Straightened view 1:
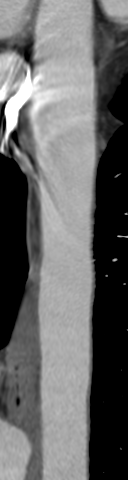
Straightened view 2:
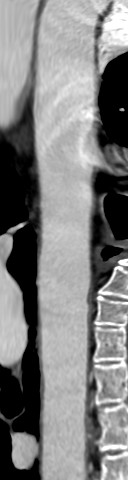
CT angiography: the aorta straightened along its center line, two perpendicular views.
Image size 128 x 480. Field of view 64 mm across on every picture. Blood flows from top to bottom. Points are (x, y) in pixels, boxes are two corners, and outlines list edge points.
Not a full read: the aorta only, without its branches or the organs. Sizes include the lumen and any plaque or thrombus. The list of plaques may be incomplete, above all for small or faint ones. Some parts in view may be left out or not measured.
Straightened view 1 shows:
Aorta from the ascending part to the descending thoracic part outline (34, 0) (91, 3) (95, 158) (88, 215) (91, 291) (85, 479) (43, 479) (39, 297) (44, 245) (42, 169) (35, 149) (39, 124) (38, 113) (33, 112) (39, 94) (35, 83) (38, 66) (31, 52) (35, 44) (32, 28) (38, 26): single lumen, without aneurysm or stenosis, greatest width here about 29 mm.
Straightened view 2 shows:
Aorta from the ascending part to the descending thoracic part outline (47, 0) (81, 0) (97, 20) (91, 43) (91, 58) (97, 67) (93, 69) (92, 105) (97, 119) (92, 121) (91, 134) (97, 150) (89, 175) (87, 256) (92, 294) (86, 322) (83, 479) (44, 479) (42, 469) (45, 376) (39, 263) (43, 192) (34, 101) (39, 26): no aneurysm, dissection or stenosis, greatest width here about 30 mm.
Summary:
No aneurysm, dissection or stenosis here.